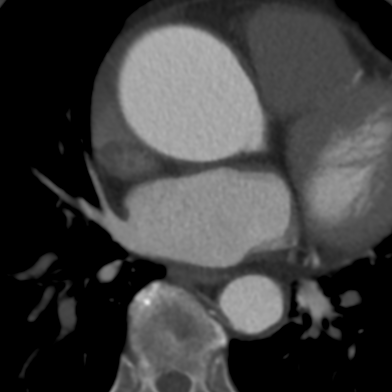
CT angiography of the chest, axial slice.
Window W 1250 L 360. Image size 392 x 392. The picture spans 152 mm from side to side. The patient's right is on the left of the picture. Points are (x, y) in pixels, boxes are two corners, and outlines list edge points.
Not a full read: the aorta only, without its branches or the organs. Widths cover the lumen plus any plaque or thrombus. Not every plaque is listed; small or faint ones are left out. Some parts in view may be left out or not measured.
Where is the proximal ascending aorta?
(118, 24)-(264, 162).
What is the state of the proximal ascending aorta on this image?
Aneurysmal.
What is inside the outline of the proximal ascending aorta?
Lumen: near 550 HU.
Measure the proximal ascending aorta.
62 x 49 mm.
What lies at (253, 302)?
Lumen of the descending aorta.
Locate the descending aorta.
(218, 275)-(283, 333).
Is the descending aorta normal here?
Single lumen, without aneurysm or stenosis.
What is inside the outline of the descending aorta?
Lumen: about 530 HU.
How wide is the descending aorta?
Diameter about 24 mm.